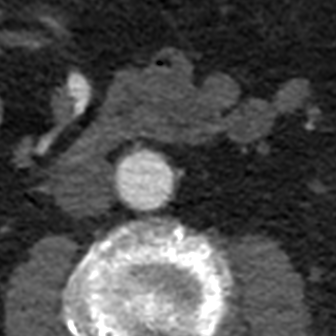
CT angiography of the abdomen, axial slice.
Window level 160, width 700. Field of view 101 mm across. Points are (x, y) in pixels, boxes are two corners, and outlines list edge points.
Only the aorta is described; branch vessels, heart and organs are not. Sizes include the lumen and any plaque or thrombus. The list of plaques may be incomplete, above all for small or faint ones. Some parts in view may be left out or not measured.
Aorta:
Abdominal aorta outline (136, 152) (157, 154) (171, 171) (171, 190) (157, 207) (134, 207) (120, 195) (118, 166): no aneurysm, dissection or stenosis, 17 x 16 mm.
Impression:
No aneurysm, dissection or stenosis here.